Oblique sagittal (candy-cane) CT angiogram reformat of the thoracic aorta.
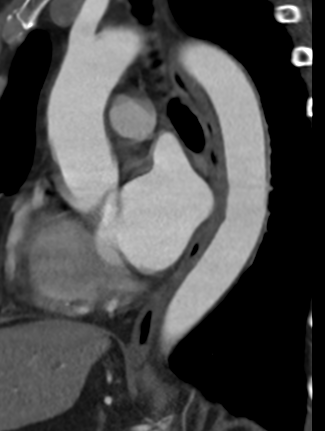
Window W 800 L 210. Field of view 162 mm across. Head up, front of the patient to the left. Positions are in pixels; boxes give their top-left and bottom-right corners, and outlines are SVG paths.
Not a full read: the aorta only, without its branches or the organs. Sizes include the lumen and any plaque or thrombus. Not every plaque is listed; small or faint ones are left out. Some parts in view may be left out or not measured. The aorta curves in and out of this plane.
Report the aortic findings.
Aorta from the ascending part to the arch: x1=48 y1=26 x2=139 y2=187
- finding: not aneurysmal, dissected or narrowed
- size: up to about 29 mm wide on this picture
Descending thoracic aorta: outline M194 43L227 55L253 91L264 136L268 185L266 211L255 244L228 287L181 336L173 343L170 339L166 343L164 320L168 306L225 219L230 186L220 119L206 90L186 70L182 61V49Z
- finding: no aneurysm, dissection or stenosis
- size: cut off-center by this plane